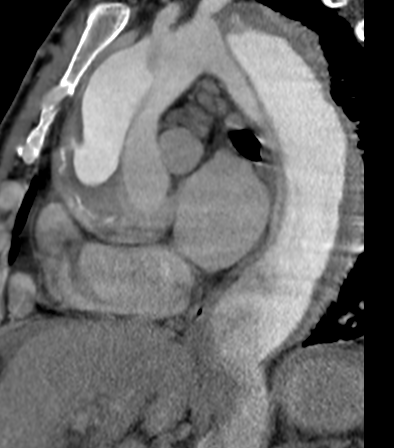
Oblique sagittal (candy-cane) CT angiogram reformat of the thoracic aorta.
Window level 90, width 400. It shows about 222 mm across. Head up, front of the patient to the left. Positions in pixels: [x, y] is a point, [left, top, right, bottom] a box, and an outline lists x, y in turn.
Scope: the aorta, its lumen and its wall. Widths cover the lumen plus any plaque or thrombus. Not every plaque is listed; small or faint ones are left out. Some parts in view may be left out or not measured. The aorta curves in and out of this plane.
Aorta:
Aorta from the ascending part to the arch [72, 12, 196, 189]: dissection, with two lumens, greatest width here about 44 mm. True lumen: outline [159, 14, 171, 21, 173, 32, 196, 17, 194, 79, 156, 121, 154, 139, 167, 160, 162, 164, 168, 186, 122, 189, 122, 150, 133, 121, 151, 118, 140, 115, 146, 101, 156, 99, 146, 94, 162, 90, 150, 82, 155, 73, 150, 65, 158, 55, 152, 51, 152, 33], near 140 HU. False lumen: outline [151, 35, 153, 91, 145, 95, 152, 100, 135, 114, 150, 118, 132, 121, 128, 142, 108, 178, 86, 184, 76, 173, 72, 150, 83, 143, 83, 91, 108, 56], about 200 HU.
Aorta from the arch to the diaphragm [194, 0, 356, 447]: aneurysm with dissection, up to about 49 mm wide on this picture. True lumen: outline [205, 0, 229, 0, 210, 17, 220, 30, 222, 40, 229, 45, 227, 51, 234, 52, 237, 57, 234, 62, 239, 69, 242, 68, 248, 86, 257, 95, 258, 107, 270, 119, 268, 122, 265, 118, 263, 126, 244, 113, 216, 73, 204, 69, 194, 75, 197, 12]. False lumen: [307, 136], near 200 HU. Non-calcified plaque or thrombus: outline [212, 327, 223, 358, 233, 363, 231, 376, 239, 375, 239, 385, 244, 378, 246, 383, 222, 433, 217, 432, 221, 401, 206, 369, 208, 360, 196, 347, 212, 335]; outline [262, 248, 265, 248, 262, 257, 251, 263, 250, 275, 248, 275, 249, 268, 247, 267, 244, 270, 245, 275, 242, 275, 237, 283, 232, 282, 231, 277, 240, 271, 241, 263, 246, 263, 250, 256, 257, 253, 256, 250]; outline [346, 168, 355, 169, 349, 186, 356, 193, 353, 209, 347, 212, 352, 215, 348, 219, 352, 228, 343, 239, 346, 253, 340, 267, 330, 272, 335, 278, 316, 296, 302, 320, 316, 280, 335, 246].
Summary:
Dissection of the ascending aorta and aortic arch. Aneurysm with dissection of the aortic arch and descending aorta. Stanford type A dissection, since it involves the ascending aorta.